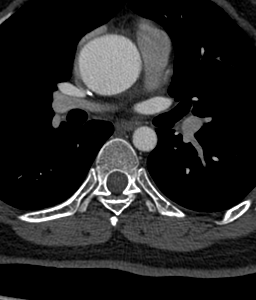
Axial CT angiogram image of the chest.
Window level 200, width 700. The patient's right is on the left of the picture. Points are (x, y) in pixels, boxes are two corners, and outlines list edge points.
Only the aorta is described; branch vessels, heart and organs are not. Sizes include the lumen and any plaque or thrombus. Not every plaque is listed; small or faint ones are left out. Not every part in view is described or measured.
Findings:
Proximal ascending aorta outline (106, 34) (123, 36) (131, 41) (137, 49) (141, 61) (140, 70) (135, 81) (124, 90) (114, 94) (97, 93) (88, 88) (85, 84) (79, 84) (78, 82) (80, 78) (77, 73) (79, 68) (78, 57) (81, 49) (90, 40): aneurysmal.
Descending thoracic aorta outline (140, 127) (150, 128) (155, 133) (155, 144) (149, 150) (139, 149) (133, 142) (135, 130): no aneurysm, dissection or stenosis. Patent lumen: near 300 HU.
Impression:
Aneurysm of the proximal ascending aorta.